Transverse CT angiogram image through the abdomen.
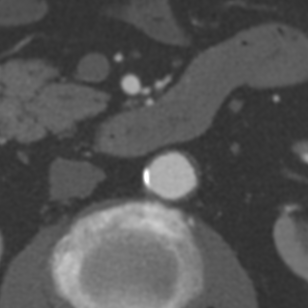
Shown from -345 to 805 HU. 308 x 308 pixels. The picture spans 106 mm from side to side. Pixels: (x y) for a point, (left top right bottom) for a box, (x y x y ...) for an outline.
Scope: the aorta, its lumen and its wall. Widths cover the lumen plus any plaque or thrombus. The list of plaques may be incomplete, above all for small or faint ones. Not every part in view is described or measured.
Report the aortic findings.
Abdominal aorta (143 148 199 202): single lumen, without aneurysm or stenosis, 20 x 19 mm. Lumen: outline (169 152 183 156 195 176 195 184 177 198 165 198 153 190 153 173 157 170 153 168 153 161), near 430 HU. Wall calcification: (146 177), along the right wall.